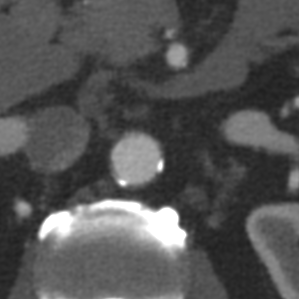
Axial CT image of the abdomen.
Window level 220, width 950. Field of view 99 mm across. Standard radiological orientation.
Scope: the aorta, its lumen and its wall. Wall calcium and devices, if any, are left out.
In view: abdominal aorta.
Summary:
Arterial phase. Attenuation in the aorta is near 350 HU. No aneurysm or dissection.